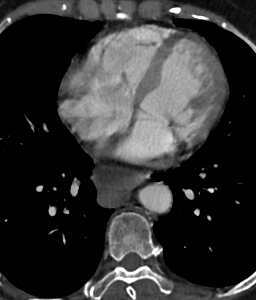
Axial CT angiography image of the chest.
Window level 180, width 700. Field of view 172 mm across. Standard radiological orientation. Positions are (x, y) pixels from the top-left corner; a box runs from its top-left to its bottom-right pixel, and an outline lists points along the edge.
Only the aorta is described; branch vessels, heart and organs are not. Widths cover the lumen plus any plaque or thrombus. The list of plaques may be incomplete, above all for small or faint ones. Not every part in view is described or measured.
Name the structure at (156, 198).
Lumen of the descending thoracic aorta.
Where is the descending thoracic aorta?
(140, 185)-(170, 211).
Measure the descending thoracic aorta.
21 x 18 mm.
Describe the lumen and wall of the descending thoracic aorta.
Lumen: about 270 HU.
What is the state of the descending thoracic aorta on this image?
Not aneurysmal, dissected or narrowed.